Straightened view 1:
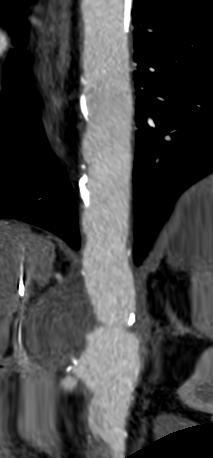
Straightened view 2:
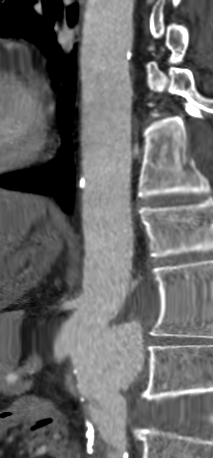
Straightened (curved planar) CT angiography reformats of the aorta in two planes at right angles.
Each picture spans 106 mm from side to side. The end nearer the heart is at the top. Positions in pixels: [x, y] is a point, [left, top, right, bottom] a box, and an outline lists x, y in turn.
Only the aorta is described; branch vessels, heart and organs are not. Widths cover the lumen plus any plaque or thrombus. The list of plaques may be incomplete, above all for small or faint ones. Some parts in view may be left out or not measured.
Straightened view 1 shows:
Descending aorta outline [83, 0, 131, 0, 130, 97, 134, 99, 127, 181, 130, 227, 126, 230, 130, 234, 125, 240, 88, 248, 82, 246, 87, 244, 83, 242, 85, 204, 78, 187, 79, 161, 84, 157, 79, 105, 84, 89, 79, 84, 84, 65]: no aneurysm, dissection or stenosis, greatest width here about 26 mm. Non-calcified plaque or thrombus: [84, 129]; [129, 42]. Calcified plaque: [83, 106]; [83, 191]; [127, 10].
Aorta from the diaphragm to the abdominal part outline [123, 241, 136, 304, 152, 322, 138, 343, 146, 349, 138, 351, 150, 358, 139, 364, 132, 388, 137, 397, 126, 411, 124, 457, 87, 457, 87, 400, 74, 393, 67, 373, 32, 357, 20, 328, 34, 299, 53, 289, 47, 285, 85, 279, 75, 266, 83, 263, 85, 249]: aneurysm, up to about 50 mm wide on this picture. Contrast-filled lumen: outline [123, 241, 134, 296, 134, 310, 128, 311, 124, 330, 138, 341, 139, 366, 123, 417, 124, 450, 122, 457, 114, 457, 110, 444, 91, 427, 89, 408, 95, 392, 76, 371, 88, 345, 86, 336, 106, 324, 97, 318, 86, 286, 89, 274, 83, 271, 84, 250]. Non-calcified plaque or thrombus: [64, 315]; [80, 389]; [100, 449]. Calcified plaque: [69, 368]; [131, 319].
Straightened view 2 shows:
Descending aorta outline [82, 0, 131, 0, 132, 4, 128, 60, 132, 76, 128, 204, 134, 234, 131, 241, 125, 243, 87, 249, 83, 239, 84, 194, 79, 187, 79, 180, 84, 175, 83, 129, 78, 122, 84, 112, 80, 97, 83, 88, 80, 49, 86, 7, 81, 4]: single lumen, without aneurysm or stenosis, up to about 25 mm wide on this picture. Non-calcified plaque or thrombus: [84, 2]. Calcified plaque: [82, 182]; [129, 54].
Aorta from the diaphragm to the abdominal part outline [129, 242, 128, 291, 149, 287, 158, 302, 153, 324, 140, 332, 148, 338, 141, 343, 152, 362, 142, 379, 147, 385, 137, 392, 148, 403, 125, 409, 128, 457, 87, 457, 82, 414, 88, 409, 81, 406, 66, 348, 68, 324, 84, 291, 84, 278, 76, 272, 86, 250]: aneurysm, only partly in this plane. Contrast-filled lumen: [108, 358]. Non-calcified plaque or thrombus: [133, 399]; [139, 305]. Calcified plaque: [90, 434]; [125, 456]; [152, 361].
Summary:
Aneurysm of the aorta. Calcified and non-calcified wall material.